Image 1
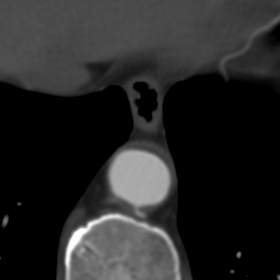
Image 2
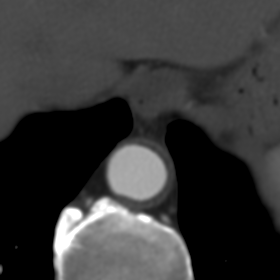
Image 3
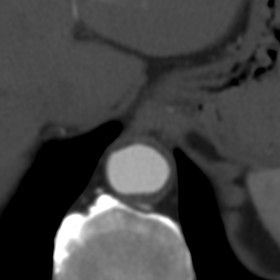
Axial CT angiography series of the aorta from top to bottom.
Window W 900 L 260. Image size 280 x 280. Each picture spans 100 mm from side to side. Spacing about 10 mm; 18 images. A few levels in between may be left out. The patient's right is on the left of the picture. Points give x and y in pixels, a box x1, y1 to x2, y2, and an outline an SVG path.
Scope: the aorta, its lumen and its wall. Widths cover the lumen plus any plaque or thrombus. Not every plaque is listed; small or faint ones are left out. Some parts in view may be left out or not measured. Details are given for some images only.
Image 2. Aorta x1=107 y1=136 x2=176 y2=208: no aneurysm, dissection or stenosis, diameter about 25 mm. Lumen: (x=136, y=172). Non-calcified wall material: (x=171, y=176), along the left wall.
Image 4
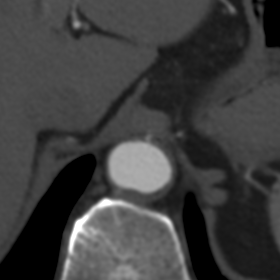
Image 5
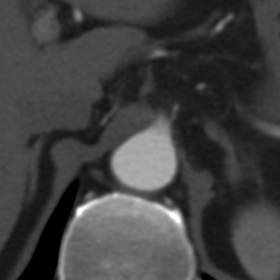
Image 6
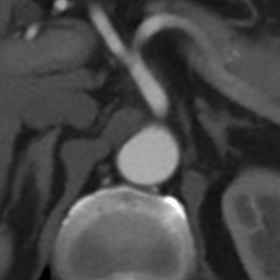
Image 5. Aorta x1=111 y1=125 x2=176 y2=192: not aneurysmal, dissected or narrowed, about 24 mm across.
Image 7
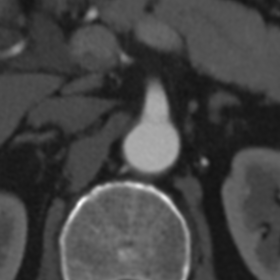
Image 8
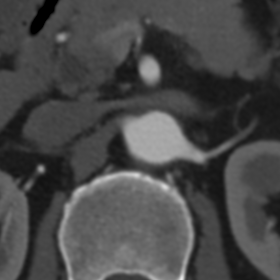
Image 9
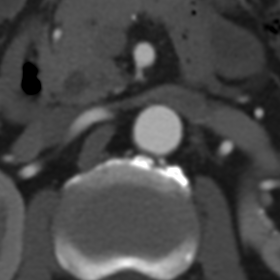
Image 7. Aorta x1=124 y1=114 x2=179 y2=173: not aneurysmal, dissected or narrowed, about 20 mm across.
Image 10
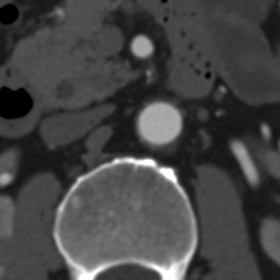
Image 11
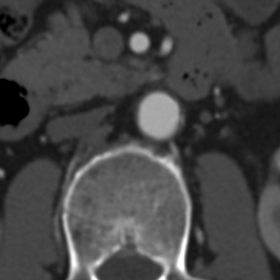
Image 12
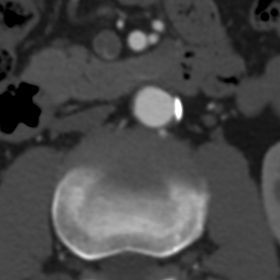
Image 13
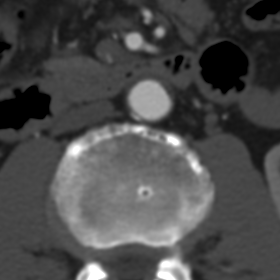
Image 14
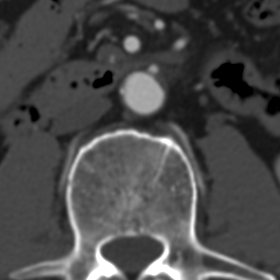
Image 13. Abdominal aorta x1=128 y1=78 x2=174 y2=120: not aneurysmal, dissected or narrowed, 18 x 15 mm.
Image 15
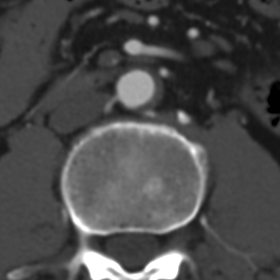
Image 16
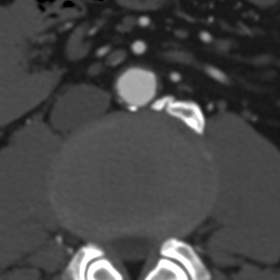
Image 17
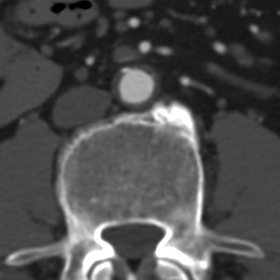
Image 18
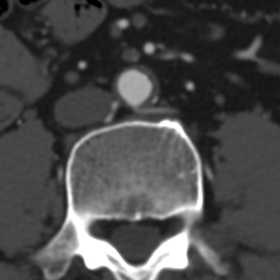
Image 15. Abdominal aorta x1=117 y1=69 x2=164 y2=113: single lumen, without aneurysm or stenosis, 17 x 16 mm. Lumen: (x=135, y=88). Non-calcified wall material: (x=155, y=100), along the left wall.
IMPRESSION
No aneurysm, dissection or stenosis on these images. Atherosclerosis, with calcified plaque and non-calcified plaque or thrombus.